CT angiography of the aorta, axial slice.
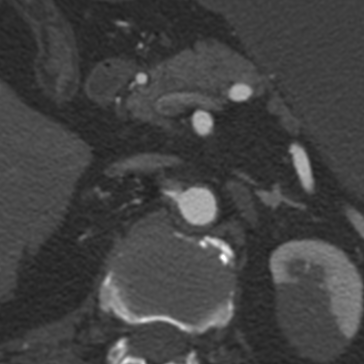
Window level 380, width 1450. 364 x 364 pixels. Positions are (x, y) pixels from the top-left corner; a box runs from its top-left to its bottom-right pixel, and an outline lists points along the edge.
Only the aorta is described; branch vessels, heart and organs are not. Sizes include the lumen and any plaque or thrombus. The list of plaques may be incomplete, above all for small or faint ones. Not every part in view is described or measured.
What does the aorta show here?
Aorta (173, 188)-(214, 231): non-enhancing wall thickening beside the lumen. Patent lumen: (197, 205), 75% of the cross-section. Wall thickening: outline (174, 206) (189, 223) (199, 225) (199, 231) (181, 227) (173, 215), on the right posterior side, about 60 HU.